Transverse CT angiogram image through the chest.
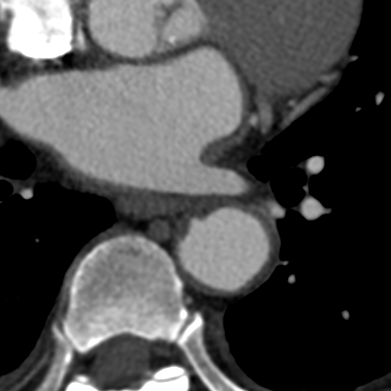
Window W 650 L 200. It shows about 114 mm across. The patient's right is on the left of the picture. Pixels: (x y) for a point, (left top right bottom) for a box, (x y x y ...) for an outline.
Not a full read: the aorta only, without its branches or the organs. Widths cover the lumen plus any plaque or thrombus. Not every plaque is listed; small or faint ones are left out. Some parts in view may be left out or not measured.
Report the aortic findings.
[{"segment": "descending thoracic aorta", "location": "outline (211 197 246 200 271 225 273 261 269 272 257 286 239 295 199 291 185 279 176 261 180 221 192 207)", "finding": "non-enhancing thickening of the wall", "size": "about 29 mm across", "lumen": "outline (220 209 238 209 248 214 260 224 267 238 266 259 237 288 210 286 194 277 180 260 180 242 189 233 192 221 204 220), taking 65% of the vessel's area", "wall thickening": "outline (211 197 238 197 250 202 269 221 273 238 269 239 261 224 248 213 238 208 220 208 204 219 195 217 184 239 176 240 185 214), along the anterior wall; outline (267 259 271 260 271 267 264 279 239 295 203 293 184 275 188 272 217 289 237 289), on the posterior side"}]